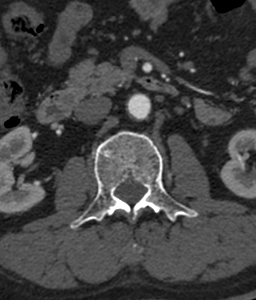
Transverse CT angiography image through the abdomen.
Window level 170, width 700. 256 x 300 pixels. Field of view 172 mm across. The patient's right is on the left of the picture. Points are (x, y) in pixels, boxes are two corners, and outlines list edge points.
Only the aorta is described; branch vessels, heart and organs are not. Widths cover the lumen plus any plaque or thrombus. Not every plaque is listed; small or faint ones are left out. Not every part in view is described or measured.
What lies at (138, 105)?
Lumen of the abdominal aorta.
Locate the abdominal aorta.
Outline (133, 95) (141, 95) (148, 100) (148, 112) (141, 119) (133, 119) (126, 112) (126, 102).
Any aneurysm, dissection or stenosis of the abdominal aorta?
No aneurysm, dissection or stenosis.
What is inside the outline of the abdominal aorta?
Lumen: outline (136, 95) (144, 96) (148, 100) (148, 109) (143, 117) (137, 117) (129, 109) (129, 102), near 340 HU.
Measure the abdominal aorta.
17 x 15 mm.